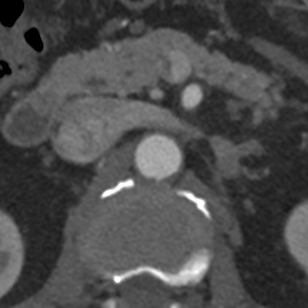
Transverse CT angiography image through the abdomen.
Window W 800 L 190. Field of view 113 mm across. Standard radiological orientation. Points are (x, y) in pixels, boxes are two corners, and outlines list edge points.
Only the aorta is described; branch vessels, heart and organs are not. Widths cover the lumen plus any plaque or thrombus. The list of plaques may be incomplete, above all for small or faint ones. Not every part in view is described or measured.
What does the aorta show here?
[{"segment": "abdominal aorta", "location": "outline (149, 135) (164, 135) (178, 147) (180, 163) (174, 173) (155, 178) (144, 176) (139, 171) (135, 150)", "finding": "no aneurysm, dissection or stenosis", "size": "about 17 mm across", "contrast-filled lumen": "about 310 HU"}]